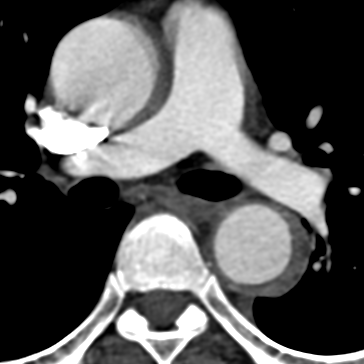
Transverse CT angiogram image through the chest.
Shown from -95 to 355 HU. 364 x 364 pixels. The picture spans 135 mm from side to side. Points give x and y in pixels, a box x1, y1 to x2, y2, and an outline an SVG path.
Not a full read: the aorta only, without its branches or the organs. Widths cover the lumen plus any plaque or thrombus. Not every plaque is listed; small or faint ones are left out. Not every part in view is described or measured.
Findings:
Ascending aorta x1=51 y1=19 x2=155 y2=126: borderline in width, below aneurysm size; no dissection or stenosis, diameter about 39 mm.
Descending thoracic aorta x1=215 y1=203 x2=310 y2=296: dilated, about 35 mm across. Lumen: outline M248 205L266 206L279 214L288 225L290 236V252L283 270L259 283L231 279L221 269L215 255V238L222 222L237 208Z, near 230 HU. Non-calcified wall material: outline M271 205L284 206L299 218L306 228L310 250L306 265L291 285L281 292L259 296L244 292L236 283L259 284L270 280L284 270L291 252L289 225L271 209Z, along the left wall.
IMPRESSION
Borderline calibre of the ascending aorta. Dilatation of the descending thoracic aorta. Atherosclerosis, with non-calcified plaque or thrombus.